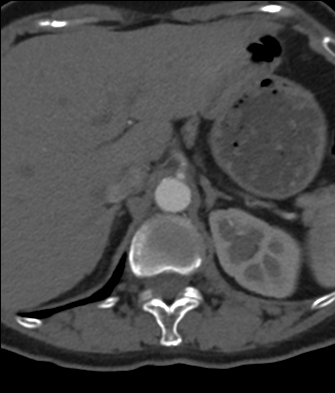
Axial CT angiography image of the abdomen.
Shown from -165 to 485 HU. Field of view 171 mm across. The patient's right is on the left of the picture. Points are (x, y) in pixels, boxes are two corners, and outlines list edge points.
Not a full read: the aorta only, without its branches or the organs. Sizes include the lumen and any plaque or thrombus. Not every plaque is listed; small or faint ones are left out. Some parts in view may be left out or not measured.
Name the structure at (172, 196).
Patent lumen of the abdominal aorta.
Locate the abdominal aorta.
(156, 179)-(189, 210).
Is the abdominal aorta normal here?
No aneurysm, dissection or stenosis.
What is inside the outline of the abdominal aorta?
Patent lumen: near 240 HU.
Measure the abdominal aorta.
18 x 16 mm.